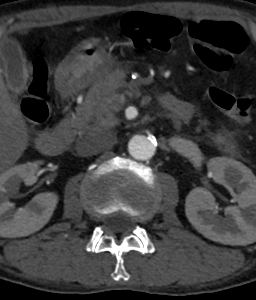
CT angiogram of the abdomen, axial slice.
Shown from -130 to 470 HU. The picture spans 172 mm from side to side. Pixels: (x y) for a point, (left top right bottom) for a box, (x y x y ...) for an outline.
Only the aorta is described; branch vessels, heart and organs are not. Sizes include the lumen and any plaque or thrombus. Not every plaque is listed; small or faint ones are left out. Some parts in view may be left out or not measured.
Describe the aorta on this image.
[{"segment": "abdominal aorta", "location": "(129 131 156 159)", "finding": "not aneurysmal, dissected or narrowed", "size": "measuring 20 by 18 mm", "patent lumen": "about 300 HU", "non-calcified wall material": "(142 133), on the anterior side, about 30 HU", "calcified plaque": "(154 142), along the left wall"}]